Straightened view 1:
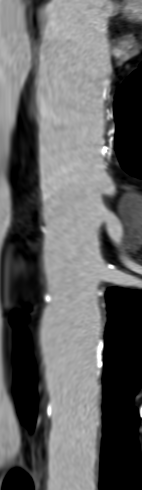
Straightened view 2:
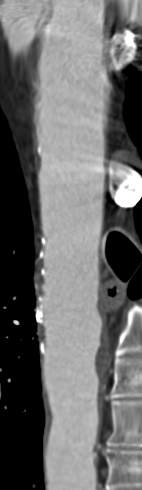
Straightened (curved planar) CT angiogram reformats of the aorta in two planes at right angles.
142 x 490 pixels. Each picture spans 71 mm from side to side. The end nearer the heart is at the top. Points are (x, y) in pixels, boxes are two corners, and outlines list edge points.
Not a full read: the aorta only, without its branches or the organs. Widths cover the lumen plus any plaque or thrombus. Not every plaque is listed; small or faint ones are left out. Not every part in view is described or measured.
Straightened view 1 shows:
Aorta from the ascending part to the descending thoracic part outline (52, 0) (92, 0) (108, 24) (113, 139) (96, 231) (105, 266) (97, 282) (104, 306) (95, 302) (103, 343) (97, 380) (103, 383) (96, 383) (94, 448) (100, 458) (93, 464) (94, 489) (48, 489) (42, 450) (49, 446) (43, 439) (47, 379) (41, 343) (47, 288) (37, 87) (44, 10): borderline in width in the ascending part, below aneurysm size; no dissection or stenosis, greatest width here about 36 mm. Non-calcified wall material: (46, 395); (46, 455); outline (46, 418) (51, 419) (52, 425) (47, 445) (44, 444) (43, 439). Wall calcification: (48, 298); (49, 411); (100, 364); (104, 94); (104, 149).
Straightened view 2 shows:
Aorta from the ascending part to the descending thoracic part outline (43, 0) (103, 0) (104, 6) (108, 82) (96, 301) (107, 345) (102, 374) (96, 375) (97, 489) (48, 489) (43, 462) (47, 388) (32, 284) (38, 260) (34, 231) (43, 226) (42, 159) (36, 150): no aneurysm, dissection or stenosis, greatest width here about 32 mm. Non-calcified wall material: (39, 278); (48, 419). Wall calcification: (38, 315); (42, 348); (43, 241).
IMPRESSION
Borderline calibre of the ascending aorta. Atherosclerosis, with calcified and non-calcified wall material.